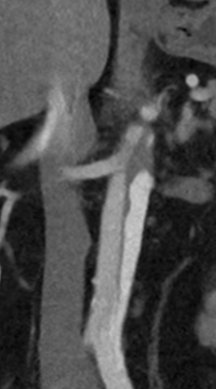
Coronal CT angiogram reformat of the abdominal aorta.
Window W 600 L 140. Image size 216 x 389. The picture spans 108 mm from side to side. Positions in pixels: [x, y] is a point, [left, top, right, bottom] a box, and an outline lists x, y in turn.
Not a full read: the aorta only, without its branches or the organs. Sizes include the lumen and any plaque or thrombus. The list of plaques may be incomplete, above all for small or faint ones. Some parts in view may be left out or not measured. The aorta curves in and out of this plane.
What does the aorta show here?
[{"segment": "abdominal aorta", "location": "outline [125, 147, 151, 147, 152, 169, 148, 172, 152, 184, 121, 322, 120, 351, 96, 351, 85, 338, 94, 311, 92, 299, 97, 291, 95, 282, 103, 233, 103, 205, 112, 183, 111, 159, 117, 158]", "finding": "dissection, with two lumens", "size": "greatest width here about 20 mm", "true lumen": "[107, 271]", "false lumen": "[114, 327]; [138, 197]", "non-calcified wall material": "[127, 204]; [138, 159]"}]